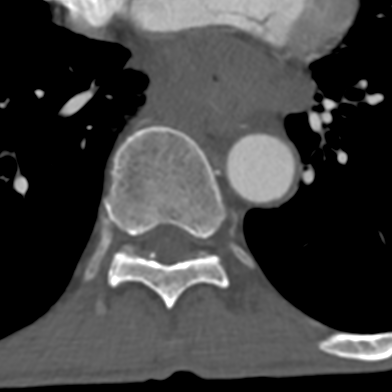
CT angiogram of the chest, axial slice.
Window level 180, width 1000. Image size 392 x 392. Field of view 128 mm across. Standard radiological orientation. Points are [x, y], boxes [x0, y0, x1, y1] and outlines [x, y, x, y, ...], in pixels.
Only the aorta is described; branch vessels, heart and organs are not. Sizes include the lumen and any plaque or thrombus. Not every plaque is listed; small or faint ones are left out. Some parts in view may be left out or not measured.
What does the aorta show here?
[{"segment": "descending aorta", "location": "outline [256, 134, 290, 144, 298, 157, 300, 182, 294, 194, 275, 207, 249, 205, 227, 175, 231, 149, 242, 138]", "finding": "not aneurysmal, dissected or narrowed", "size": "25 x 23 mm"}]